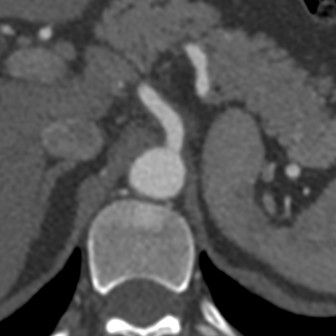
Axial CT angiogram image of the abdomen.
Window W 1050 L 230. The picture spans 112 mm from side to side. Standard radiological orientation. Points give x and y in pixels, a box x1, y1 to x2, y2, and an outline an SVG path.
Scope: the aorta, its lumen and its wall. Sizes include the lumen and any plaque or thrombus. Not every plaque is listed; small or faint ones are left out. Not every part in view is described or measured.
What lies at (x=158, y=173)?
Contrast-filled lumen of the abdominal aorta.
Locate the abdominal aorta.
Outline M167 140L180 144V156L184 160L182 188L165 199L139 195L129 183L131 164L145 150L161 146Z.
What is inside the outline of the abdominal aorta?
Contrast-filled lumen: near 410 HU.
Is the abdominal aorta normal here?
Unremarkable.
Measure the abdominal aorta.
Measuring 21 by 18 mm.